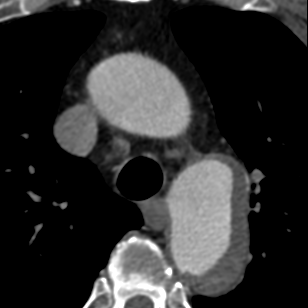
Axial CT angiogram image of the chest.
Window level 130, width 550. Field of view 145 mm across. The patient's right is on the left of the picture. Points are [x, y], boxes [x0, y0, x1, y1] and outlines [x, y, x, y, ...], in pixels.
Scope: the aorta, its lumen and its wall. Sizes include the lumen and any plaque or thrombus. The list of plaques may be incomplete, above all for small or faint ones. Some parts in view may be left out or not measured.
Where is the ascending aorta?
Outline [121, 54, 135, 54, 148, 58, 165, 67, 178, 81, 188, 101, 188, 121, 179, 133, 149, 135, 125, 130, 112, 124, 92, 103, 88, 89, 88, 78, 92, 70, 102, 61].
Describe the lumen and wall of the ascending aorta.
Patent lumen: about 190 HU.
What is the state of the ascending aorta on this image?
Borderline calibre; not dissected or narrowed.
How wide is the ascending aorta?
About 35 mm wide, cut at a slant.
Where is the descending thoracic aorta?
Outline [206, 153, 221, 153, 234, 159, 243, 168, 249, 184, 246, 256, 243, 270, 232, 286, 217, 293, 199, 292, 186, 285, 177, 276, 167, 250, 167, 236, 172, 227, 167, 198, 182, 169, 190, 161].
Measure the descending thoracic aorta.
Cut lengthwise, about 37 mm wide.
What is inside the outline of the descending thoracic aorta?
Patent lumen: outline [209, 159, 224, 163, 232, 172, 227, 245, 220, 256, 203, 272, 191, 273, 187, 270, 182, 272, 173, 257, 173, 220, 167, 198, 174, 181, 182, 172, 197, 162], 60% of the cross-section. Wall thickening: [224, 272].
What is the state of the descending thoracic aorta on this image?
Non-enhancing thickening of the wall.